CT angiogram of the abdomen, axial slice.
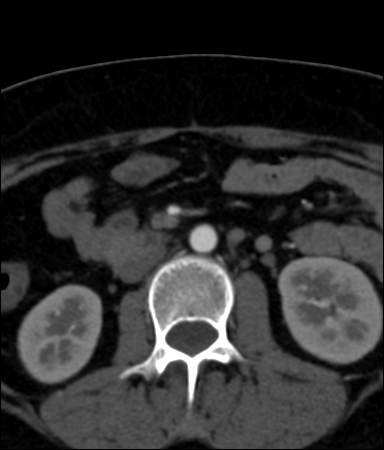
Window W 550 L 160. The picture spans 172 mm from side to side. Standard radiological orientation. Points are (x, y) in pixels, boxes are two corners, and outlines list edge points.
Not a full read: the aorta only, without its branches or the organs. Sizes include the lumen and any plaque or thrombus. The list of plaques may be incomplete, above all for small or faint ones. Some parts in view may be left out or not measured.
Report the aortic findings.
[{"segment": "abdominal aorta", "location": "outline (199, 227) (209, 227) (215, 234) (215, 243) (207, 251) (198, 251) (192, 246) (192, 233)", "finding": "normal", "size": "about 11 mm across", "contrast-filled lumen": "near 280 HU"}]